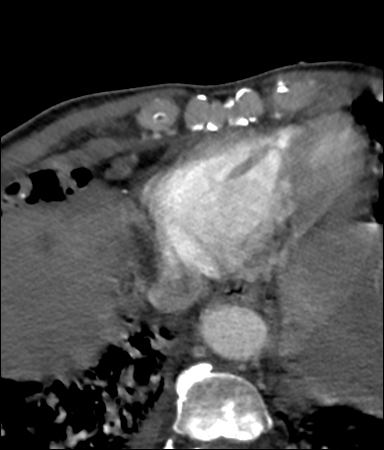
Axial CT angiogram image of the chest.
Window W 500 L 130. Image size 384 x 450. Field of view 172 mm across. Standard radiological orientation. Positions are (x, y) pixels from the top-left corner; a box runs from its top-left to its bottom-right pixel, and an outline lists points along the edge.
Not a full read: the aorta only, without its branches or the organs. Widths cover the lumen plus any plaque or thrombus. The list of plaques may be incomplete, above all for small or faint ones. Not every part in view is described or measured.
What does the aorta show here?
Descending thoracic aorta: outline (217, 305) (247, 308) (264, 322) (266, 344) (255, 356) (246, 359) (222, 356) (203, 337) (203, 315)
- finding: single lumen, without aneurysm or stenosis
- size: short axis about 24 mm (oblique cut)